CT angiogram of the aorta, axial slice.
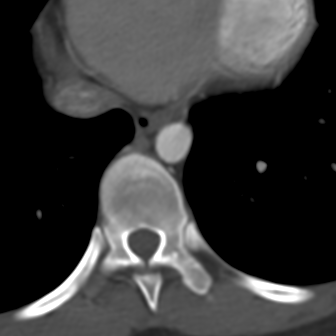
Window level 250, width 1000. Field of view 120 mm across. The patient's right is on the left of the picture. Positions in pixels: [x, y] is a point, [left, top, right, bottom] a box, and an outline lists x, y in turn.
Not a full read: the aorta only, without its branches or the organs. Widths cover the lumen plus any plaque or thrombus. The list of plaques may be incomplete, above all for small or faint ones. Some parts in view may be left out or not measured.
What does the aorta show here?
Aorta outline [168, 125, 182, 125, 190, 133, 188, 148, 177, 161, 167, 161, 157, 151, 157, 136]: normal, 14 x 12 mm.